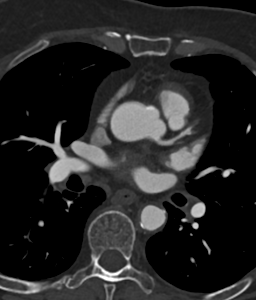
Transverse CT angiography image through the chest.
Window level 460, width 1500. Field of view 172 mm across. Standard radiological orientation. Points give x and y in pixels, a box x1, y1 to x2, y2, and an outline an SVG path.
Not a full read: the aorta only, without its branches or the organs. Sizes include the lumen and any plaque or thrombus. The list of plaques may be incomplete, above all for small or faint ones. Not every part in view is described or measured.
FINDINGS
Descending thoracic aorta outline M148 203L158 204L165 210L164 222L153 230H143L137 224L141 207Z: single lumen, without aneurysm or stenosis, measuring 21 by 18 mm. Contrast-filled lumen: about 650 HU.
Conclusion:
No aneurysm, dissection or stenosis here.